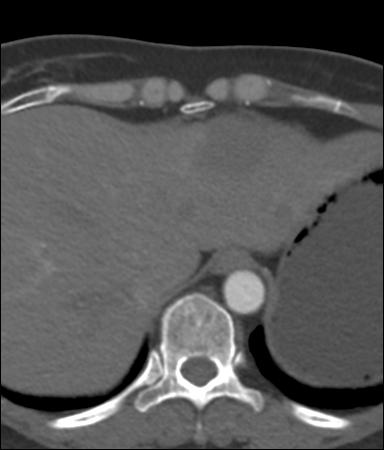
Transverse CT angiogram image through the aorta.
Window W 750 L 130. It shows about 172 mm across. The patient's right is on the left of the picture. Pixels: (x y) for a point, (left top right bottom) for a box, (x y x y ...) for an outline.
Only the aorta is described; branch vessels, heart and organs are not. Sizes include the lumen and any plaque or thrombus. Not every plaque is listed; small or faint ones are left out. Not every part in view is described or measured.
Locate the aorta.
(225 272 263 311).
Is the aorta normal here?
Normal.
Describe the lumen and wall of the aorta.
Lumen: about 290 HU.
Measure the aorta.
Diameter about 18 mm.